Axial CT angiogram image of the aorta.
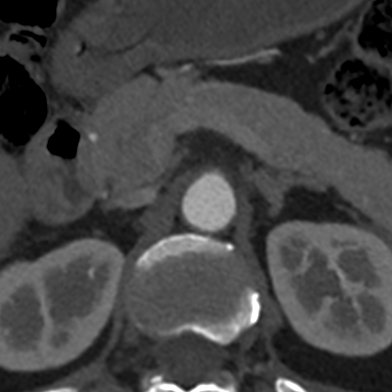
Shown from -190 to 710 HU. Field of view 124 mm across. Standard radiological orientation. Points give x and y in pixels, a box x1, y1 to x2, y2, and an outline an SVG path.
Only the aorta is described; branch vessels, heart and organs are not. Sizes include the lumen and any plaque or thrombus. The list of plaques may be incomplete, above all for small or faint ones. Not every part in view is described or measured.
Findings:
Aorta outline M197 179L223 181L232 190L234 214L219 229H202L182 211V201Z: no aneurysm, dissection or stenosis, about 16 mm across. Lumen: near 380 HU.
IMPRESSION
No aneurysm, dissection or stenosis here.